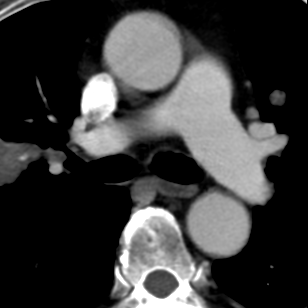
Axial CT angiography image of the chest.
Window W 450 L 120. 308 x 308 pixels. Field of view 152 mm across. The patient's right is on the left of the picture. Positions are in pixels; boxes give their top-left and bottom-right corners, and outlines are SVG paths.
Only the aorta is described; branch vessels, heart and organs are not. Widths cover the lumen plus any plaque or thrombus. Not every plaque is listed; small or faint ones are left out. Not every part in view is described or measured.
Aorta:
Ascending aorta outline M139 14L157 16L170 27L178 42L177 71L162 86L152 89H143L126 82L112 69L106 56V43L112 30L128 16Z: borderline in width, below aneurysm size; no dissection or stenosis, measuring 38 by 35 mm.
Descending aorta outline M209 194H220L235 201L245 211L247 217L245 243L236 253L229 256H213L200 252L187 233L188 210Z: mild dilatation, about 31 mm across. Contrast-filled lumen: about 180 HU.
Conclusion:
Borderline calibre of the ascending aorta. Mild dilatation of the descending aorta.